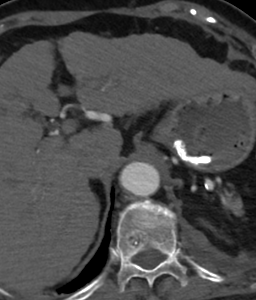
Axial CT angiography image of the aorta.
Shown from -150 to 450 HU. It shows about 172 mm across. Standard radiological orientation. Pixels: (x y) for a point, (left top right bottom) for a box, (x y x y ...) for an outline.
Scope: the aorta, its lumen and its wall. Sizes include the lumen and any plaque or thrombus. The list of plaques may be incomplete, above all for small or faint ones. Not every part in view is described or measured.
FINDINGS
Aorta (118 162 158 196): not aneurysmal, dissected or narrowed, measuring 28 by 24 mm. Non-calcified plaque or thrombus: (127 192), along the right posterior wall, about 50 HU.
Conclusion:
No aneurysm, dissection or stenosis here. Atherosclerosis, with non-calcified plaque or thrombus.